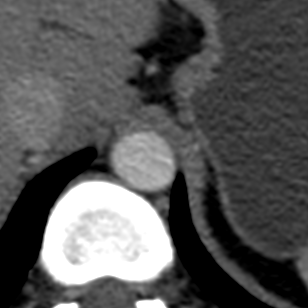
Transverse CT angiography image through the aorta.
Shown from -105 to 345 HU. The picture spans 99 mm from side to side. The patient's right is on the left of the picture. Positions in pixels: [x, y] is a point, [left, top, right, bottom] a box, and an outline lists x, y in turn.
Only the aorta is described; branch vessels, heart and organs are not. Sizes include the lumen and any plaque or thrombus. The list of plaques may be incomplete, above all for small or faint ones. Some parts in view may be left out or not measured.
FINDINGS
Aorta [114, 132, 174, 190]: unremarkable, measuring 21 by 18 mm.
Conclusion:
Normal aorta here.